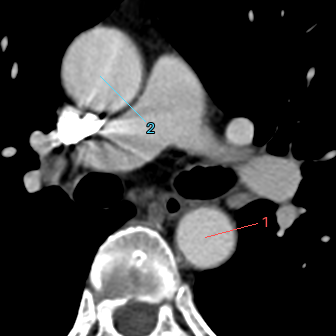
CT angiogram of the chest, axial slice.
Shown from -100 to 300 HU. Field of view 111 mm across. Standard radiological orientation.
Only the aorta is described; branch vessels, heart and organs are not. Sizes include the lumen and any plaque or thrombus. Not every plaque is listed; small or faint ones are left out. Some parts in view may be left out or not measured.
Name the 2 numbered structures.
1. Contrast-filled lumen of the descending aorta.
2. Contrast-filled lumen of the ascending aorta.
No aneurysm, dissection or stenosis here.